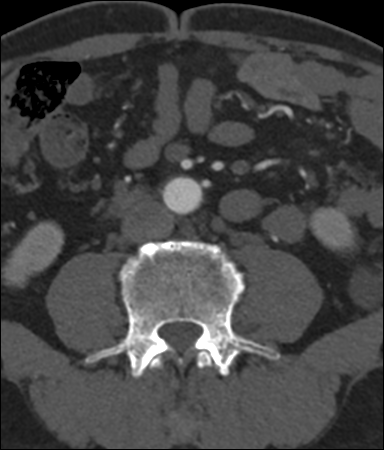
Transverse CT angiogram image through the abdomen.
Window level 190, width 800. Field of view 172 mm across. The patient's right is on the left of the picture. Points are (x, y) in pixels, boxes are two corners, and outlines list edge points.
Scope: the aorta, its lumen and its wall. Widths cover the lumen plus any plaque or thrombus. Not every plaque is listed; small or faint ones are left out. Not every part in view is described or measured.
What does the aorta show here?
Abdominal aorta (164, 179)-(200, 212): unremarkable, 17 x 15 mm. Contrast-filled lumen: near 310 HU.